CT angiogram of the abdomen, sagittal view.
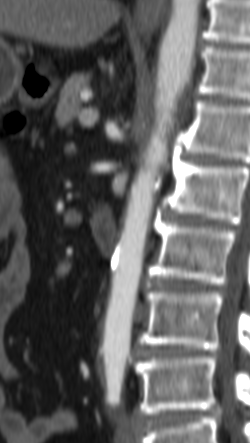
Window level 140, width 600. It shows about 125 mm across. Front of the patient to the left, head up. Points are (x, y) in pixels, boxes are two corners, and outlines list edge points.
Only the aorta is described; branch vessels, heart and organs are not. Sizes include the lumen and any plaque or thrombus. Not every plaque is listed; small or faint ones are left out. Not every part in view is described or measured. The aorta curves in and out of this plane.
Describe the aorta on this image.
Aorta from the descending thoracic part to the abdominal part: outline (168, 0) (200, 0) (192, 104) (181, 129) (173, 133) (162, 164) (161, 187) (152, 205) (134, 301) (122, 390) (104, 390) (98, 375) (96, 339) (127, 191) (149, 146) (145, 141) (153, 109) (155, 49)
- finding: single lumen, without aneurysm or stenosis
- size: cut off-center by this plane
- patent lumen: outline (173, 0) (198, 0) (191, 71) (174, 102) (172, 124) (164, 135) (165, 161) (158, 166) (153, 183) (121, 389) (108, 390) (99, 351) (113, 272) (121, 259) (119, 241) (131, 186) (145, 167) (157, 127) (158, 66), near 300 HU
- non-calcified wall material: (101, 367); (167, 15); (181, 107)
- wall calcification: (114, 261)